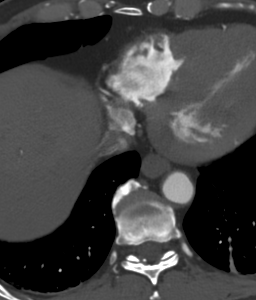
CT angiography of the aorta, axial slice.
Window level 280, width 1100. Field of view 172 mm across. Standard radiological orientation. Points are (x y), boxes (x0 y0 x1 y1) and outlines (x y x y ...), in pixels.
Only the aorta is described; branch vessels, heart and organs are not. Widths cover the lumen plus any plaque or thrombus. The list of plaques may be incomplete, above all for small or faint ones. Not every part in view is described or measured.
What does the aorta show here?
Aorta: outline (175 172 184 174 192 186 190 198 182 205 169 203 163 191 165 181)
- finding: single lumen, without aneurysm or stenosis
- size: diameter about 21 mm